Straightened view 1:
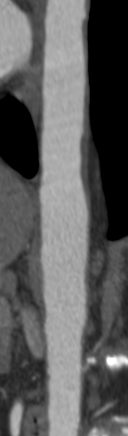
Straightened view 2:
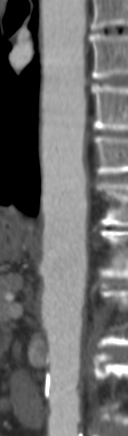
CT angiogram: the aorta straightened along its center line, two perpendicular views.
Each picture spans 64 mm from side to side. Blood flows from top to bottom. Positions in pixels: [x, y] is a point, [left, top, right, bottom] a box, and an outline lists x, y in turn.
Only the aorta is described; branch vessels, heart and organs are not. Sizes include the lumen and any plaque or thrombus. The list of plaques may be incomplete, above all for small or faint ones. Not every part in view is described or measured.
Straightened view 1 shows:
Aorta from the descending thoracic part to the abdominal part: [39, 0, 90, 435]
- finding: single lumen, without aneurysm or stenosis
- size: greatest width here about 23 mm
- non-calcified plaque or thrombus: [84, 155]
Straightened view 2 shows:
Aorta from the descending thoracic part to the abdominal part: [39, 0, 89, 435]
- finding: no aneurysm, dissection or stenosis
- size: greatest width here about 22 mm
- non-calcified plaque or thrombus: [81, 380]
- calcified plaque: [47, 383]; [80, 435]
Conclusion:
No aneurysm, dissection or stenosis here. Atherosclerosis, with calcified plaque and non-calcified plaque or thrombus.